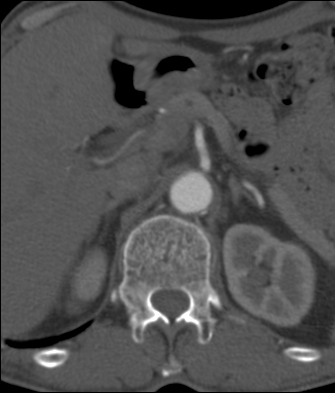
Axial CT angiography image of the aorta.
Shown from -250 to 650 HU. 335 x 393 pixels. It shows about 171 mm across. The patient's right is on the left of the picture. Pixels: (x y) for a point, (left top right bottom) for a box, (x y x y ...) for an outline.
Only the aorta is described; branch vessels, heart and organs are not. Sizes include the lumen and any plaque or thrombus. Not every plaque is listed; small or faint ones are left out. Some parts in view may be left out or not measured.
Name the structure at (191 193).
Contrast-filled lumen of the aorta.
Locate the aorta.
(170 173 211 215).
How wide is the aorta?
22 x 21 mm.
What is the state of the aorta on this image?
No aneurysm, dissection or stenosis.
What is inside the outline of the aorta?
Contrast-filled lumen: near 350 HU.